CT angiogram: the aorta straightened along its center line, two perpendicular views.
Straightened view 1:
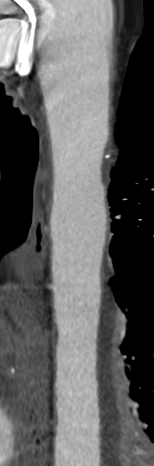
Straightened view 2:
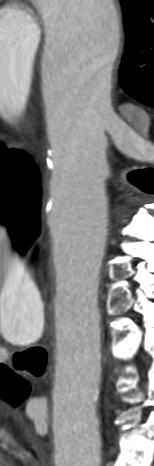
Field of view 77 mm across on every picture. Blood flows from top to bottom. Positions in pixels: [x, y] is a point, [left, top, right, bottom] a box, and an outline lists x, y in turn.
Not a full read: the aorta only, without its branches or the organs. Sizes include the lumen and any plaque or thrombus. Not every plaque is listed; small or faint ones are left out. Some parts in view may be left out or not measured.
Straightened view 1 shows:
Aorta from the ascending part to the descending thoracic part: [37, 0, 111, 465]
- finding: no dissection or stenosis seen; the true width is hard to judge on this cut
- size: greatest width here about 33 mm
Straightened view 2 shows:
Aorta from the ascending part to the descending thoracic part: [34, 0, 118, 465]
- finding: borderline calibre in the ascending part; not dissected or narrowed
- size: up to about 36 mm wide on this picture
- calcified plaque: [48, 206]; [49, 152]; [49, 163]
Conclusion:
Borderline calibre of the ascending aorta. Atherosclerosis, with aortic wall calcification.